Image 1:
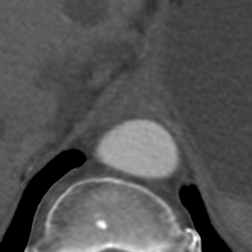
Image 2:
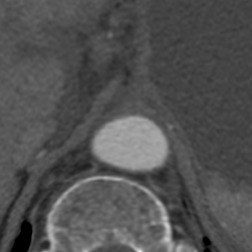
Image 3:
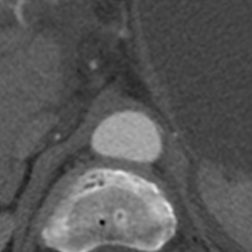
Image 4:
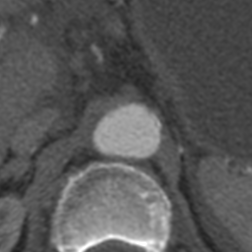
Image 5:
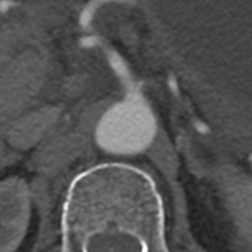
Axial CT angiogram series of the aorta from top to bottom.
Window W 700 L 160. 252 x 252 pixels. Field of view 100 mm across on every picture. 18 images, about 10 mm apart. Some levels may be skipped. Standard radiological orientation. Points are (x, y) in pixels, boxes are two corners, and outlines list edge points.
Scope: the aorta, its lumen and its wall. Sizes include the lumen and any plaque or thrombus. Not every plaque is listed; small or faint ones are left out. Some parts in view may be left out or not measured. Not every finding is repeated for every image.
Image 3. Aorta outline (123, 112) (138, 112) (154, 125) (159, 137) (159, 150) (152, 159) (134, 160) (103, 154) (92, 145) (96, 129) (107, 118): not aneurysmal, dissected or narrowed, about 19 mm wide, cut at a slant.
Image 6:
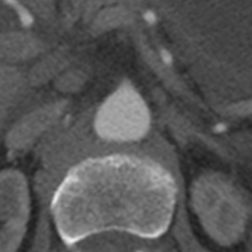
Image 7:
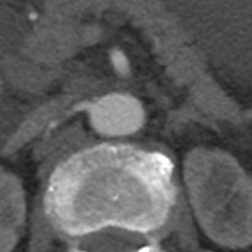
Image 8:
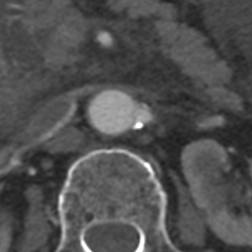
Image 7. Abdominal aorta outline (106, 96) (131, 97) (140, 106) (140, 125) (128, 133) (101, 132) (92, 121) (91, 104): single lumen, without aneurysm or stenosis, about 15 mm wide, cut at a slant.
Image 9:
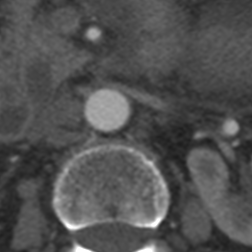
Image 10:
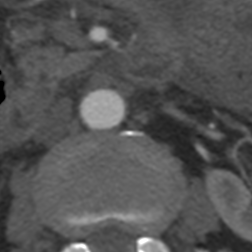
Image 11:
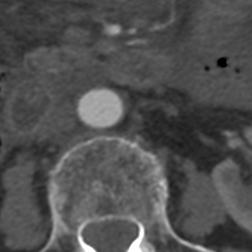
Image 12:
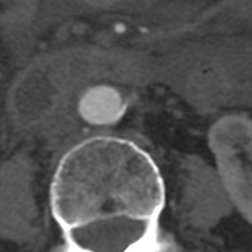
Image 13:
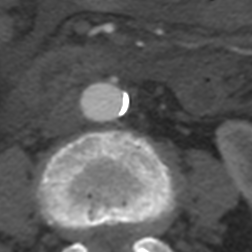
Image 13. Abdominal aorta outline (94, 84) (111, 84) (127, 94) (128, 106) (121, 117) (94, 120) (84, 113) (80, 96): not aneurysmal, dissected or narrowed, short axis about 15 mm (oblique cut). Wall calcification: (126, 100), along the left wall.
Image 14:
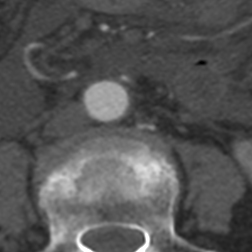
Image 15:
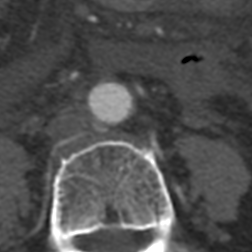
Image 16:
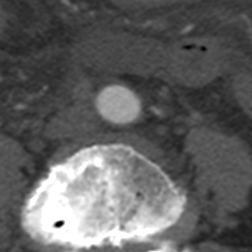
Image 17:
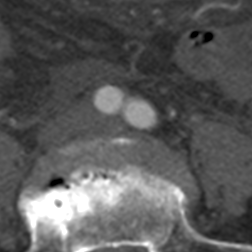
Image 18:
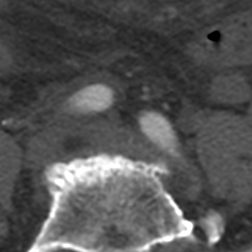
Image 15. Abdominal aorta outline (102, 84) (121, 85) (130, 97) (127, 113) (116, 122) (99, 118) (89, 103) (89, 96): single lumen, without aneurysm or stenosis, about 16 mm across.
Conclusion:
No aneurysm, dissection or stenosis on these images. Atherosclerosis, with aortic wall calcification.